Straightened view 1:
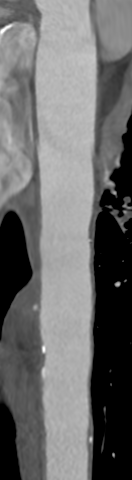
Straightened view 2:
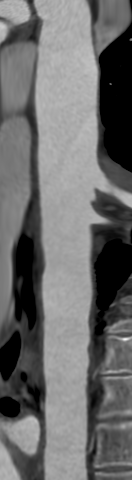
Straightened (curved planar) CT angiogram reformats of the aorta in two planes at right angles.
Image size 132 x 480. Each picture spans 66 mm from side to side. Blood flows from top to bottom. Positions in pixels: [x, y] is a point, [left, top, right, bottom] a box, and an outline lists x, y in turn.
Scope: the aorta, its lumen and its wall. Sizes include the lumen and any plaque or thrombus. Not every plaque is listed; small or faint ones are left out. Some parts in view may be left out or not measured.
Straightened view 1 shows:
Aorta from the ascending part to the descending thoracic part [35, 0, 96, 479]: no aneurysm, dissection or stenosis, up to about 30 mm wide on this picture. Wall calcification: [44, 349].
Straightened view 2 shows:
Aorta from the ascending part to the descending thoracic part [34, 0, 101, 479]: single lumen, without aneurysm or stenosis, greatest width here about 31 mm.
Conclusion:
No aneurysm, dissection or stenosis here. Atherosclerosis, with calcified plaque.